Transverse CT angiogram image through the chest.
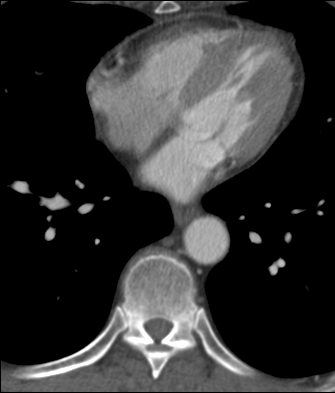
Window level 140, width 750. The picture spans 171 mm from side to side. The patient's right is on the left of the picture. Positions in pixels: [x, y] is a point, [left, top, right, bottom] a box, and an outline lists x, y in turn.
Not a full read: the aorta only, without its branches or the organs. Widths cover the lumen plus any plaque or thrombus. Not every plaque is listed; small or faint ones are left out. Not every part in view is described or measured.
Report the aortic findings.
Descending aorta: outline [206, 217, 212, 217, 223, 227, 226, 231, 227, 245, 223, 253, 214, 261, 200, 262, 187, 251, 185, 234, 195, 219]
- finding: no aneurysm, dissection or stenosis
- size: measuring 23 by 22 mm